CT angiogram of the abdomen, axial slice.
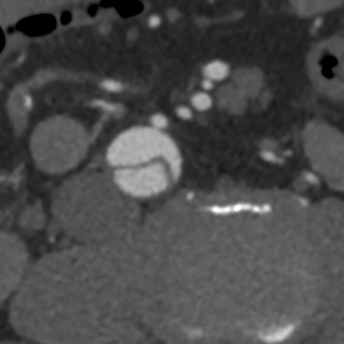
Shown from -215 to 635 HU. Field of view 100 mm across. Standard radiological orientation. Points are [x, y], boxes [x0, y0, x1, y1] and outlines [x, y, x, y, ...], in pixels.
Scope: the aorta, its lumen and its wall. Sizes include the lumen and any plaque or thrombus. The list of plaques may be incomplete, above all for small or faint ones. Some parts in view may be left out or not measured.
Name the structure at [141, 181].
True lumen of the abdominal aorta.
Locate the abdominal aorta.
Outline [146, 126, 155, 126, 172, 140, 179, 171, 158, 192, 132, 194, 116, 180, 109, 147, 123, 133].
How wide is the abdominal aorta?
About 20 mm across.
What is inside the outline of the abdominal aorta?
True lumen: outline [149, 165, 165, 175, 165, 185, 160, 190, 132, 194, 116, 180, 116, 170, 137, 170], along the posterior wall. False lumen: [137, 146], on the anterior side, about 360 HU.
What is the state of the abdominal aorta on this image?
Dissected, with a true and a false lumen.